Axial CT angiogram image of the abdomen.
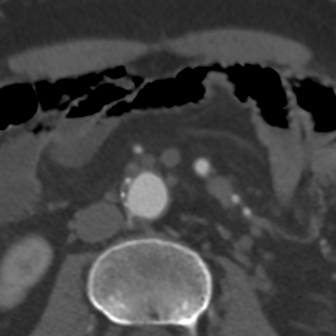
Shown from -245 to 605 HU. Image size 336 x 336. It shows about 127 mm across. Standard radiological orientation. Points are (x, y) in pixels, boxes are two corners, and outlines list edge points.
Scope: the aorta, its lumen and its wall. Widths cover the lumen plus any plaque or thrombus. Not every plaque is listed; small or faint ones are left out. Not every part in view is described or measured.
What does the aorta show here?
Abdominal aorta (121, 167)-(165, 216): not aneurysmal, dissected or narrowed, measuring 20 by 16 mm. Lumen: outline (145, 174) (156, 176) (165, 188) (165, 205) (155, 216) (133, 214) (126, 205) (129, 192) (134, 190) (134, 181), about 310 HU. Non-calcified wall material: (135, 172), on the anterior side, near 60 HU.